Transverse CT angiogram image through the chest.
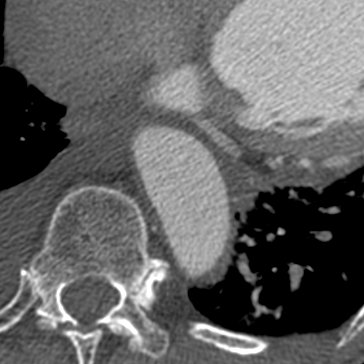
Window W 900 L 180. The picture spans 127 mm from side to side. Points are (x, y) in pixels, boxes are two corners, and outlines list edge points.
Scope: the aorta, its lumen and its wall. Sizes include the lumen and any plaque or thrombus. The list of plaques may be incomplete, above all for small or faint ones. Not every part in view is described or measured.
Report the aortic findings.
Descending aorta (134, 127)-(229, 274): single lumen, without aneurysm or stenosis, cut lengthwise, about 26 mm wide. Patent lumen: near 300 HU.